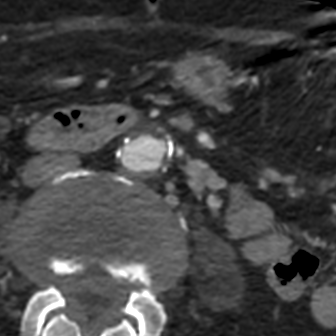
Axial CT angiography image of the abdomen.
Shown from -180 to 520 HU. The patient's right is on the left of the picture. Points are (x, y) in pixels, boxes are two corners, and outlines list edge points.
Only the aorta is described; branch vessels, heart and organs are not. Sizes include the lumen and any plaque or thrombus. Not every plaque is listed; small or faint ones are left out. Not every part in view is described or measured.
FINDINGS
Abdominal aorta (114, 132)-(179, 171): wall thickened by plaque or thrombus, with at most mild narrowing of the lumen. Lumen: outline (144, 136) (164, 143) (158, 169) (132, 171) (123, 162) (124, 147), 55% of the cross-section, near 310 HU. Non-calcified wall material: (119, 141). Calcified plaque: (118, 153); (126, 140); (170, 150).
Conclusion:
Wall thickening (plaque or thrombus) of the abdominal aorta. Calcified plaque.